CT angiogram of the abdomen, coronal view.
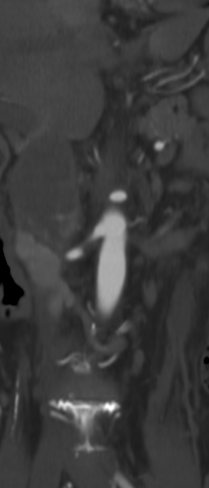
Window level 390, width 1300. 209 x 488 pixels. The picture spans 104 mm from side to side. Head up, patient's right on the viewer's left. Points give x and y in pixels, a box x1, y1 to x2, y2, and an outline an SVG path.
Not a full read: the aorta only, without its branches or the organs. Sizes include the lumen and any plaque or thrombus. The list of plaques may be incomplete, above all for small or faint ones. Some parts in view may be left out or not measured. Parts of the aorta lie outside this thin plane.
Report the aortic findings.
[{"segment": "abdominal aorta", "location": "x1=96 y1=211 x2=126 y2=312", "finding": "not aneurysmal, dissected or narrowed", "size": "only partly in this plane"}]